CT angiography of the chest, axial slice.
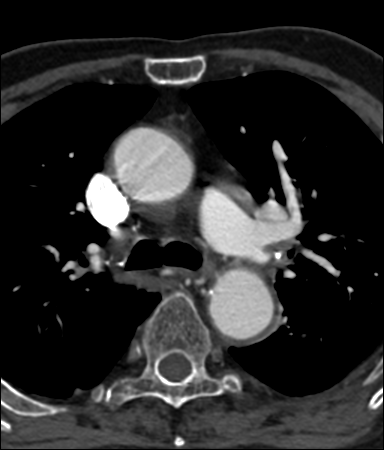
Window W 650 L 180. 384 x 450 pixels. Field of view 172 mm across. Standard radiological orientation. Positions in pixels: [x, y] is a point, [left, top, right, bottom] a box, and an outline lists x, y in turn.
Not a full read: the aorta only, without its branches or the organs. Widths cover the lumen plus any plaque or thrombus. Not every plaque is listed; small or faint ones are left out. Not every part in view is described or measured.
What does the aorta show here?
Ascending aorta outline [140, 129, 174, 132, 191, 153, 192, 164, 186, 185, 169, 198, 140, 200, 133, 198, 120, 186, 116, 150, 125, 138]: single lumen, without aneurysm or stenosis, diameter about 34 mm.
Descending aorta outline [229, 272, 245, 272, 255, 276, 275, 297, 275, 324, 268, 333, 256, 339, 240, 341, 224, 332, 216, 323, 210, 309, 209, 292]: no aneurysm, dissection or stenosis, diameter about 30 mm. Patent lumen: about 320 HU. Non-calcified wall material: [268, 328], along the left posterior wall. Wall calcification: [211, 292], on the right side.